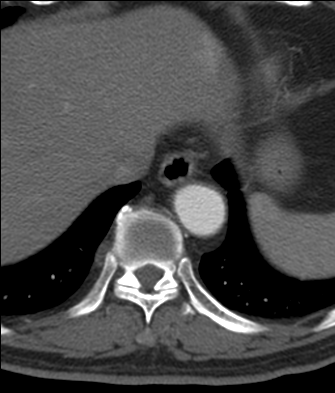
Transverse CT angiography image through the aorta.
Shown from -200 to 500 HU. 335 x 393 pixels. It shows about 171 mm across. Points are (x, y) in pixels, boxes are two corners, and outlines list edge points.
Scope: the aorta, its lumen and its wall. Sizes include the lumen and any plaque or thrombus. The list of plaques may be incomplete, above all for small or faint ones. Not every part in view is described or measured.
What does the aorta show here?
Aorta outline (191, 182) (202, 182) (217, 189) (226, 203) (226, 221) (223, 227) (212, 235) (194, 235) (174, 215) (173, 200) (177, 191): single lumen, without aneurysm or stenosis, about 28 mm across. Patent lumen: outline (195, 185) (214, 191) (223, 204) (223, 219) (215, 230) (208, 233) (200, 233) (198, 230) (191, 231) (182, 222) (176, 210) (176, 196) (180, 195) (185, 187).